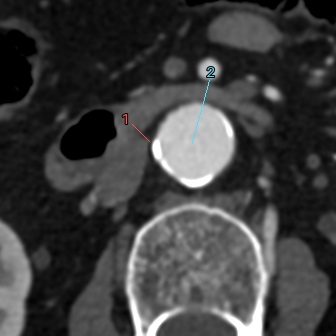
Transverse CT angiogram image through the abdomen.
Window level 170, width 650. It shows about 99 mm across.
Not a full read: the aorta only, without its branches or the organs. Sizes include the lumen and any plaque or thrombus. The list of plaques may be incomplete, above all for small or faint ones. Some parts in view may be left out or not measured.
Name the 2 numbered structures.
1. Calcified plaque in the abdominal aorta.
2. Lumen of the abdominal aorta.
No aneurysm, dissection or stenosis here. Aortic wall calcification.